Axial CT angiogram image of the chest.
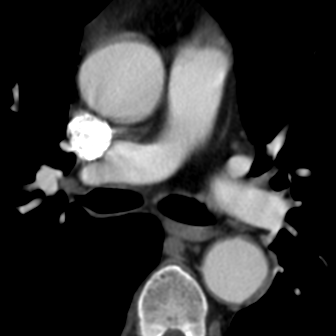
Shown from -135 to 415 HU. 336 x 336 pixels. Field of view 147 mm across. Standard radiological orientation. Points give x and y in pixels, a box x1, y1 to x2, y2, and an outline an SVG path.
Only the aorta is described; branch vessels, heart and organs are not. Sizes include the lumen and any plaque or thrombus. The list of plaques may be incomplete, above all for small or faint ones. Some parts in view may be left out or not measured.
FINDINGS
Proximal ascending aorta x1=79 y1=41 x2=162 y2=122: borderline in width, below aneurysm size; no dissection or stenosis, about 37 mm across.
Descending aorta x1=203 y1=238 x2=266 y2=303: no aneurysm, dissection or stenosis, 28 x 27 mm.
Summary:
Borderline calibre of the proximal ascending aorta.